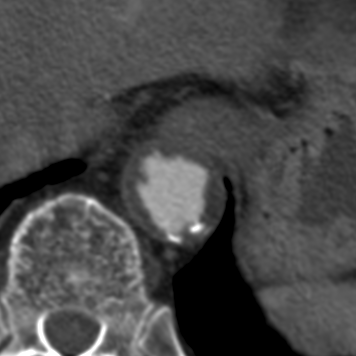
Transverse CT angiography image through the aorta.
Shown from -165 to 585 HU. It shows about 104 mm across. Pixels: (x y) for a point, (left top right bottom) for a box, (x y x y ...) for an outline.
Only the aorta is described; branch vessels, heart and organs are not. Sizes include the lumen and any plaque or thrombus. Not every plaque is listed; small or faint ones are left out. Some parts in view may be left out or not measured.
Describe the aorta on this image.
Aorta: outline (165 140 184 142 205 154 219 170 224 187 212 224 184 238 168 238 142 224 128 208 123 191 128 166 135 156 149 145)
- finding: wider than usual
- size: measuring 30 by 28 mm
- patent lumen: outline (153 152 165 158 182 156 207 170 203 212 189 214 189 229 169 226 161 220 154 224 139 198 137 182 146 180 142 159), about 300 HU
- non-calcified wall material: (214 187), near 30 HU
- wall calcification: (195 228), along the left posterior wall